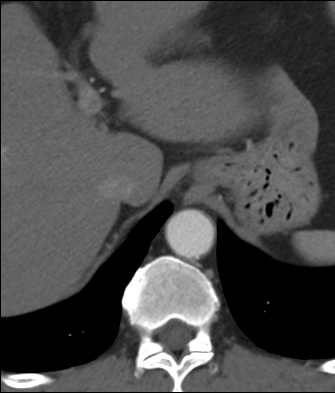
Axial CT angiogram image of the aorta.
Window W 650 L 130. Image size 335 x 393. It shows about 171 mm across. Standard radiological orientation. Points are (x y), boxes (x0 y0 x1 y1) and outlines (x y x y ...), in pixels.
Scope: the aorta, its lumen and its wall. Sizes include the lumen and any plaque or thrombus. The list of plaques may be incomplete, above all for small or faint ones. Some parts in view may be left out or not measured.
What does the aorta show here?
Aorta outline (186 211 198 212 209 222 211 227 209 246 199 256 186 256 178 253 169 240 168 225 175 217): no aneurysm, dissection or stenosis, diameter about 23 mm. Lumen: about 270 HU.